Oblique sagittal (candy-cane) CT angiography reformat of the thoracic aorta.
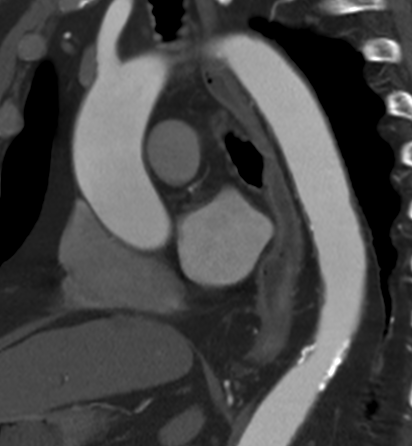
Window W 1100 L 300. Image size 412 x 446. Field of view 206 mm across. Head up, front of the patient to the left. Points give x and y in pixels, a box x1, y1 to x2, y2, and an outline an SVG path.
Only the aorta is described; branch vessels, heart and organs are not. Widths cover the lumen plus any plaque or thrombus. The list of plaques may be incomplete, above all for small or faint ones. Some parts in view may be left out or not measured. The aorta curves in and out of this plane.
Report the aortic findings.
Ascending aorta outline M113 45L112 54L116 65H128L131 61L153 58L162 66V81L146 114L140 133L138 162L126 169H120L113 177L94 184L91 188V199H89L78 178L76 134L84 106L99 78V53Z: single lumen, without aneurysm or stenosis, greatest width here about 31 mm.
Aorta from the arch to the diaphragm outline M238 36L272 50L310 95L341 169L363 249L359 309L348 336L350 344L326 387L314 393L286 445H239L262 404L298 367L304 346L317 341L327 303V281L315 233L309 227L312 220L278 135L228 56L215 51Z: no aneurysm, dissection or stenosis, up to about 24 mm wide on this picture. Wall calcification: (x=301, y=360); (x=337, y=361).